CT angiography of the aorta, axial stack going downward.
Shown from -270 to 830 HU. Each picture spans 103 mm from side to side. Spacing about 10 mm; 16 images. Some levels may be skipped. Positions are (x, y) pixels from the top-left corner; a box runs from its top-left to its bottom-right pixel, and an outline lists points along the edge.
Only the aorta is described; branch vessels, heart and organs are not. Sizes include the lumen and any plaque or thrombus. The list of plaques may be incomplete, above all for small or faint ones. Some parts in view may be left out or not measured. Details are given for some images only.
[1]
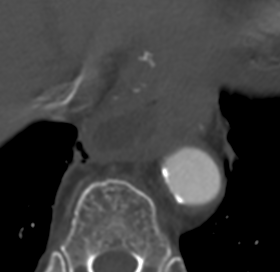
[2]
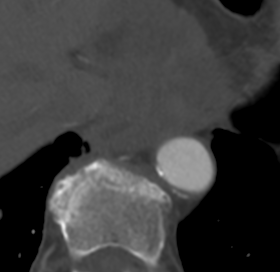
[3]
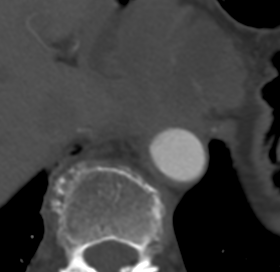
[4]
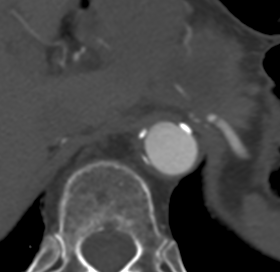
Image 2. Aorta (156, 140)-(210, 189): no aneurysm, dissection or stenosis, 21 x 18 mm. Wall calcification: (161, 173), on the right side.
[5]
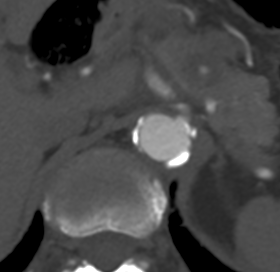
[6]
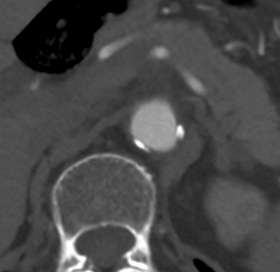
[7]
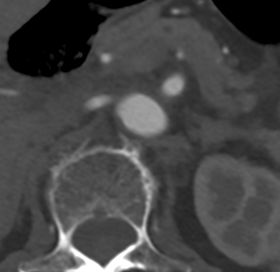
Image 6. Abdominal aorta (133, 102)-(179, 150): single lumen, without aneurysm or stenosis, measuring 18 by 17 mm. Wall calcification: (139, 144), along the right posterior wall; (179, 129), along the left wall.
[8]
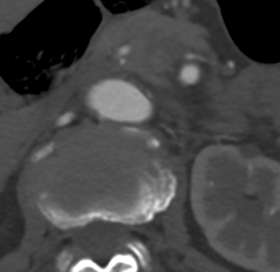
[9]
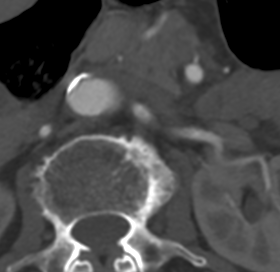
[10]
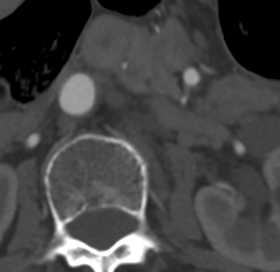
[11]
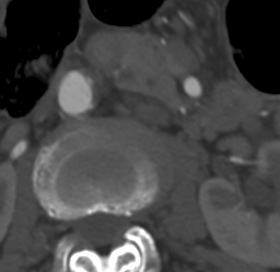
Image 10. Abdominal aorta (62, 77)-(92, 112): single lumen, without aneurysm or stenosis, 14 x 11 mm.
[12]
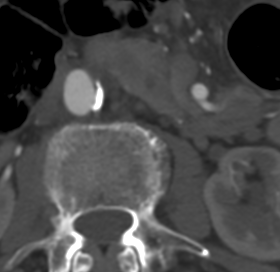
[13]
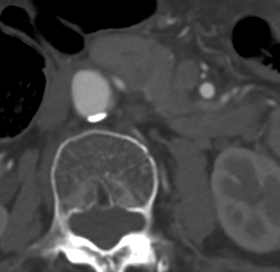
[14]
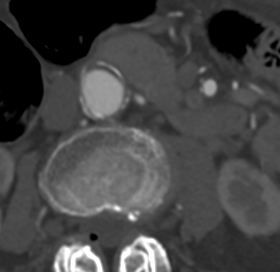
Image 13. Abdominal aorta (74, 73)-(112, 121): single lumen, without aneurysm or stenosis, about 14 mm wide, cut at a slant. Contrast-filled lumen: (90, 93). Wall calcification: (95, 118), on the posterior side.
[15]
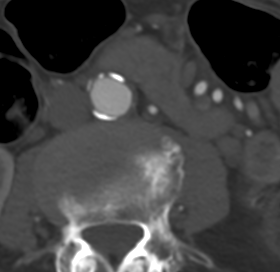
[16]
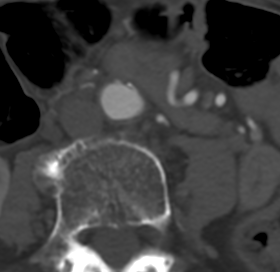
Image 16. Abdominal aorta (104, 80)-(139, 116): not aneurysmal, dissected or narrowed, about 14 mm across.
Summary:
No aneurysm, dissection or stenosis on these images. Atherosclerosis, with calcified plaque.